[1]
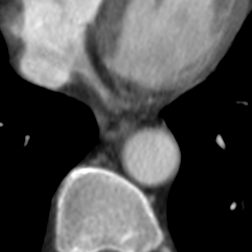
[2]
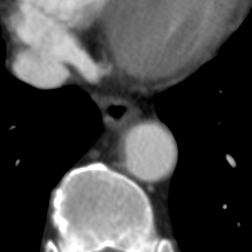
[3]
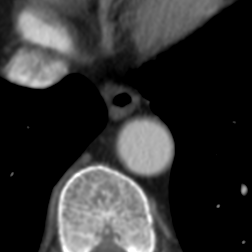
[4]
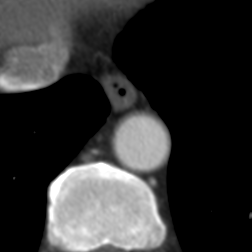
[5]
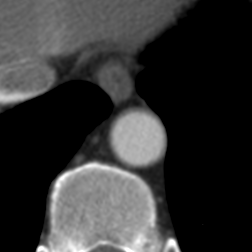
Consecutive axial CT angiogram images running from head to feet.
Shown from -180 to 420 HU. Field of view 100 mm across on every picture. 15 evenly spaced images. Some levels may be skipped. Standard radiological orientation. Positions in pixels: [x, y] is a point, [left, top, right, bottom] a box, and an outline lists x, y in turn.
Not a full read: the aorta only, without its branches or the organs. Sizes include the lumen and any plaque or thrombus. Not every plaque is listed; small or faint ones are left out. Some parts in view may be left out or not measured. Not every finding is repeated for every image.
Image 1. Descending aorta [125, 131, 176, 182]: unremarkable, measuring 21 by 21 mm.
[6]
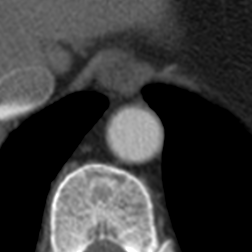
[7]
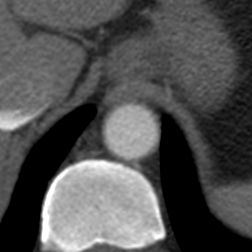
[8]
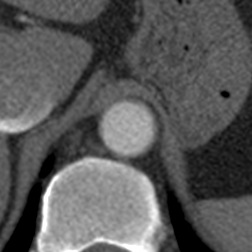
Image 7. Aorta [107, 106, 156, 157]: unremarkable, 21 x 20 mm.
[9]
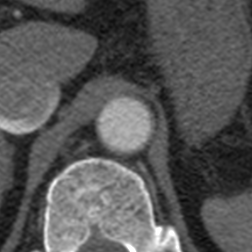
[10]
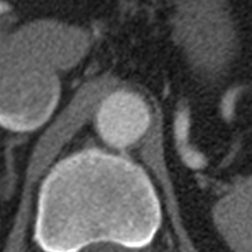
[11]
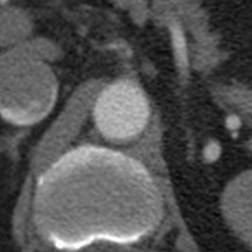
Image 9. Aorta [100, 99, 149, 149]: normal, measuring 21 by 20 mm.
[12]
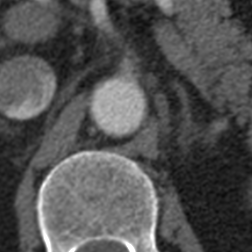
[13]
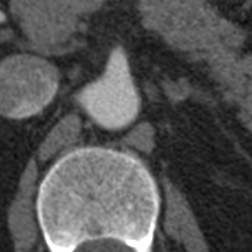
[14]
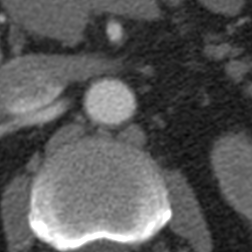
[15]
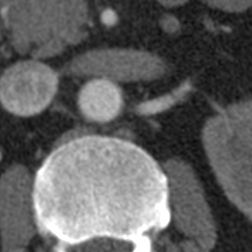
Image 13. Abdominal aorta [81, 69, 136, 127]: normal, measuring 23 by 21 mm.
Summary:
Normal aorta on these images.